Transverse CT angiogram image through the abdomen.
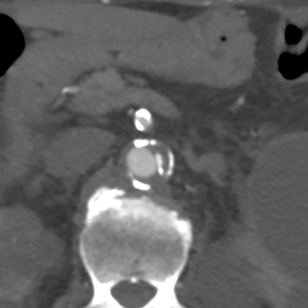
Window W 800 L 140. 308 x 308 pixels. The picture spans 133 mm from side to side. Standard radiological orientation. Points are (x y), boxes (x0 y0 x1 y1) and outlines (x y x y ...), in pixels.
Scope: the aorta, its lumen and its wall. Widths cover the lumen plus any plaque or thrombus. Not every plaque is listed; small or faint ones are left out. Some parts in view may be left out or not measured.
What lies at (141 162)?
Patent lumen of the abdominal aorta.
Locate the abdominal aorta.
(119 139 172 189).
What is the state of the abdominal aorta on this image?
Luminal narrowing.
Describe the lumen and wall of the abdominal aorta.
Patent lumen: (141 162), 30% of the cross-section. Non-calcified plaque or thrombus: outline (128 143 133 147 126 156 128 168 122 174 119 172 119 164 122 150), on the right side; outline (155 171 163 182 160 186 152 187 143 180), on the left posterior side; (162 149), on the left anterior side. Calcified plaque: (138 143), along the anterior wall; (138 185), along the right posterior wall; (160 170), along the left wall.
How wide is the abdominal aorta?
About 23 mm across.